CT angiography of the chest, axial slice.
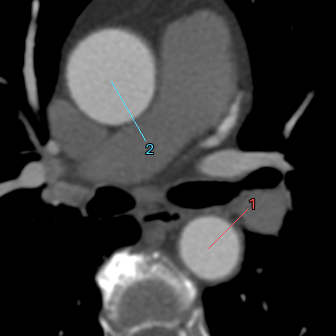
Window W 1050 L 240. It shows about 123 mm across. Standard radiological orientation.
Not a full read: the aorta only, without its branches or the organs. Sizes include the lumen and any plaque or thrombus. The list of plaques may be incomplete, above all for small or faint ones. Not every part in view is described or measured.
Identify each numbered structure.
1. Contrast-filled lumen of the descending thoracic aorta.
2. Contrast-filled lumen of the proximal ascending aorta.
No aneurysm, dissection or stenosis here.